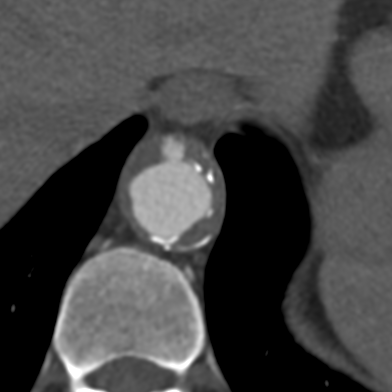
Axial CT angiogram image of the chest.
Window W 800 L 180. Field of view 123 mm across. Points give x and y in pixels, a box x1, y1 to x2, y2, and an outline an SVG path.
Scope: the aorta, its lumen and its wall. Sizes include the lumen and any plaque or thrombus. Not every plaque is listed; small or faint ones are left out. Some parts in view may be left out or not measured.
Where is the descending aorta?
x1=122 y1=135 x2=224 y2=250.
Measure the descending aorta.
Diameter about 35 mm.
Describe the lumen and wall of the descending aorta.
Lumen: outline M169 138L183 146L181 162L193 165L194 173L207 181L211 200L205 213L181 233L161 237L150 233L137 220L131 183L146 170L167 160L163 146Z. Non-calcified wall material: outline M157 135L168 138L162 146L166 159L130 183L134 211L131 220L122 205V170L131 153Z, along the right anterior wall; outline M173 135L200 144L209 153L211 166L204 169L197 162H183L184 146L174 141Z, on the left anterior side; outline M202 217L219 222L211 233L191 244L180 242V234Z, on the left posterior side. Calcified plaque: (x=210, y=177), along the left anterior wall.
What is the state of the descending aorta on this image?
Dilated; no dissection or stenosis.